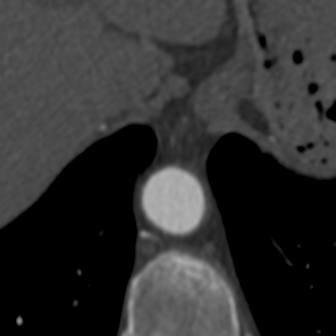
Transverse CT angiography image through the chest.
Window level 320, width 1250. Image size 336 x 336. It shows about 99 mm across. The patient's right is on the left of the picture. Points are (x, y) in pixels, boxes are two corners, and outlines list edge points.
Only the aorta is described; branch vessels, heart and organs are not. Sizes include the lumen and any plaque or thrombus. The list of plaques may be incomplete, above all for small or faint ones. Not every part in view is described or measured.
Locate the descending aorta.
(142, 169)-(205, 233).
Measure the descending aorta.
About 19 mm across.
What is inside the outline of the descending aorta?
Lumen: about 520 HU.
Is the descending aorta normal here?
Single lumen, without aneurysm or stenosis.